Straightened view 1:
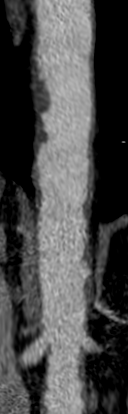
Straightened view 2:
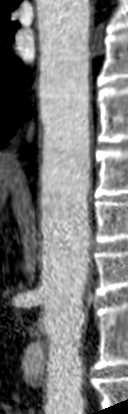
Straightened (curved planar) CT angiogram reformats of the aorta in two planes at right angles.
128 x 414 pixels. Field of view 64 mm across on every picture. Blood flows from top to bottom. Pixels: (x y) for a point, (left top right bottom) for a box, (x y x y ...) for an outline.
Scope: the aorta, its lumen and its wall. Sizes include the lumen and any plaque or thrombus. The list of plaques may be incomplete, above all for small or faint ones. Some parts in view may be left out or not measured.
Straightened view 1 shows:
Aorta from the descending thoracic part to the abdominal part: (32 0 95 413)
- finding: no aneurysm, dissection or stenosis
- size: greatest width here about 30 mm
- non-calcified plaque or thrombus: outline (34 160 37 161 38 184 42 196 40 206 36 204 38 197 32 175); outline (35 53 38 55 36 59 40 68 39 76 44 79 50 100 48 110 40 114 44 124 43 130 47 133 48 138 40 145 38 151 34 143 38 139 36 137 38 111 34 99 35 59 33 56); outline (89 167 92 168 90 179 93 186 91 187 92 196 89 199 88 217 85 218 82 205 87 197)
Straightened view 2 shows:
Aorta from the descending thoracic part to the abdominal part: (35 0 92 413)
- finding: not aneurysmal, dissected or narrowed
- size: up to about 26 mm wide on this picture
- non-calcified plaque or thrombus: (41 137); (84 300)
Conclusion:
No aneurysm, dissection or stenosis here. Atherosclerosis, with non-calcified plaque or thrombus.